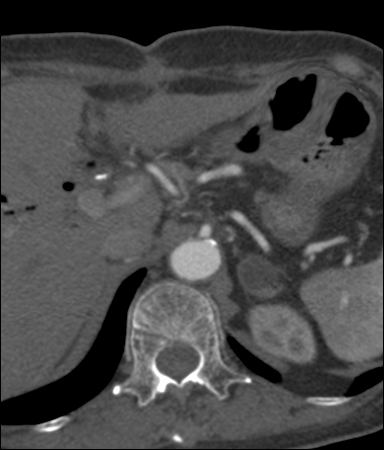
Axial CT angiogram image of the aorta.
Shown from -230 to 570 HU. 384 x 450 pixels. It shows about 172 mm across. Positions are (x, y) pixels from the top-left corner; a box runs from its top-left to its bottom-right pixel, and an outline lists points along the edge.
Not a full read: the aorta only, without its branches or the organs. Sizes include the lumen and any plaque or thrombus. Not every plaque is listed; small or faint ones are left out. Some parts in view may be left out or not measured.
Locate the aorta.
(171, 237)-(219, 282).
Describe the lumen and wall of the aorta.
Lumen: about 320 HU. Wall calcification: (212, 242), on the left anterior side.
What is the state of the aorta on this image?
No aneurysm, dissection or stenosis.
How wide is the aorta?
Measuring 23 by 20 mm.